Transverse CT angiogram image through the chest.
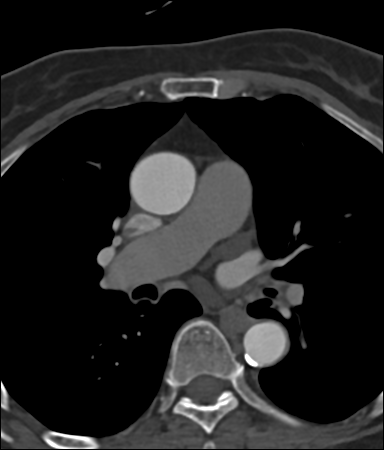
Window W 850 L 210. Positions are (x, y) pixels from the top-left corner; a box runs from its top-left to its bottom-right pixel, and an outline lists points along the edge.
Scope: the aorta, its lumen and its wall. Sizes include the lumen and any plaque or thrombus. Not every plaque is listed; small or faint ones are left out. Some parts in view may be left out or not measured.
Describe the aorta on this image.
[{"segment": "ascending aorta", "location": "(131, 153)-(194, 213)", "finding": "single lumen, without aneurysm or stenosis", "patent lumen": "near 310 HU"},
{"segment": "descending thoracic aorta", "location": "(242, 323)-(284, 366)", "finding": "no aneurysm, dissection or stenosis", "patent lumen": "about 340 HU", "wall calcification": "(251, 362), along the right posterior wall"}]